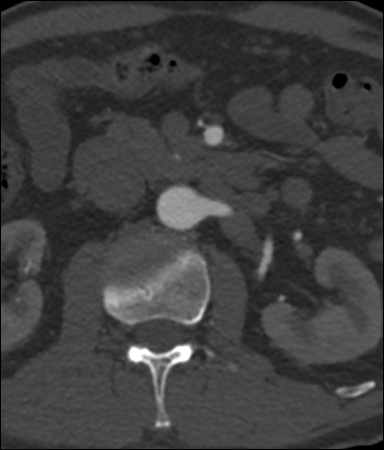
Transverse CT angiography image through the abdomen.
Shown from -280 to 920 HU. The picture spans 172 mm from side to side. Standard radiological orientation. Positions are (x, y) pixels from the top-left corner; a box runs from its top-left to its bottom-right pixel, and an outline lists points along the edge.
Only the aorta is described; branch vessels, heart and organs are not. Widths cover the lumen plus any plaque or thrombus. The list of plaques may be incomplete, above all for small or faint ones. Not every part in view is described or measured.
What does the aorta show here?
[{"segment": "abdominal aorta", "location": "(158, 186)-(215, 228)", "finding": "not aneurysmal, dissected or narrowed", "size": "about 19 mm wide, cut at a slant", "lumen": "about 430 HU"}]